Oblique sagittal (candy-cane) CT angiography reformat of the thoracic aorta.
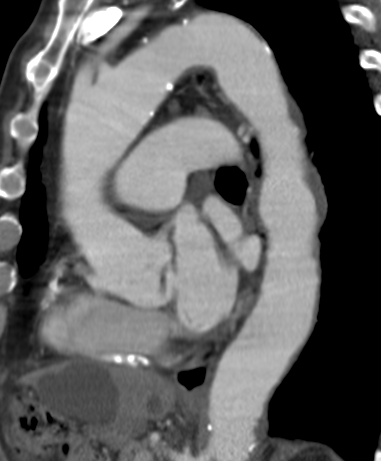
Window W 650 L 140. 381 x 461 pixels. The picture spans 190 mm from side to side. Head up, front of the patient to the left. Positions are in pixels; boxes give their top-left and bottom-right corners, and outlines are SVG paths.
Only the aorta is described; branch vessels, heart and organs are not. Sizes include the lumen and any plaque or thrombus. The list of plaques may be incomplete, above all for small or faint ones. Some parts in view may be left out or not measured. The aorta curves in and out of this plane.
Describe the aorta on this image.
Aorta from the ascending part to the diaphragm x1=64 y1=15 x2=317 y2=460: mildly dilated in the descending part. Wall calcification: (x=169, y=86); (x=185, y=22); (x=209, y=427); (x=267, y=49).